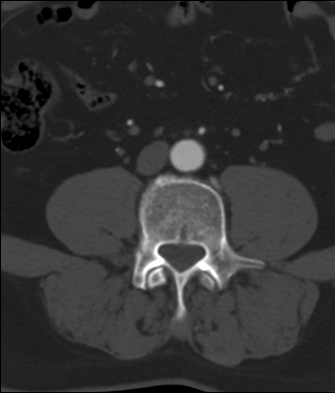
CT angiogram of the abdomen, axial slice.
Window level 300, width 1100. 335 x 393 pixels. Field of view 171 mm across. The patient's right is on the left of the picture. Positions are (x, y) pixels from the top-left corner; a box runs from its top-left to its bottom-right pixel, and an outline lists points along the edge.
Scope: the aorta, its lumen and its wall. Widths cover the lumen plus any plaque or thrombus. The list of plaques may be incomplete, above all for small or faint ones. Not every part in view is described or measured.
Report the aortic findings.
Abdominal aorta (172, 140)-(202, 169): no aneurysm, dissection or stenosis, diameter about 16 mm.